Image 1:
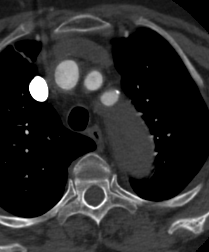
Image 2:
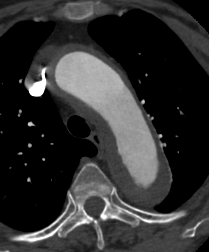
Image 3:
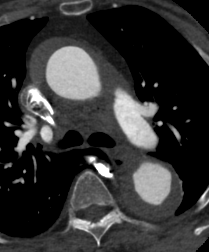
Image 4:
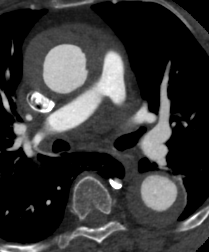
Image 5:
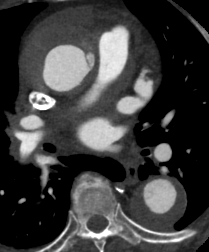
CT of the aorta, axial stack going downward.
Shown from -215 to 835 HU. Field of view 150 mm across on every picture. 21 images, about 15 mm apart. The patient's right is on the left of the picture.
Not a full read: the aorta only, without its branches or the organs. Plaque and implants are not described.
Images 1 to 5: ascending aorta, aortic arch and descending thoracic aorta.
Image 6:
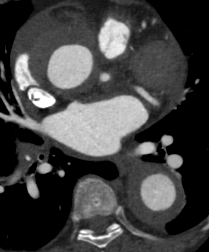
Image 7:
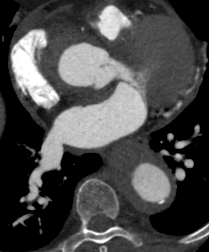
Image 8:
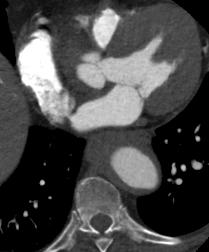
Images 6-8 pass through the ascending aorta and descending thoracic aorta.
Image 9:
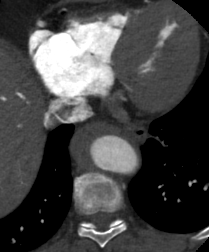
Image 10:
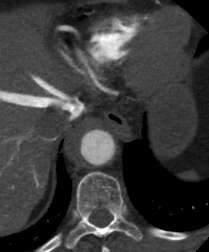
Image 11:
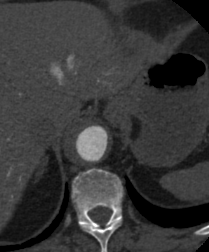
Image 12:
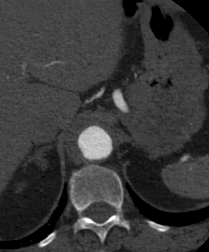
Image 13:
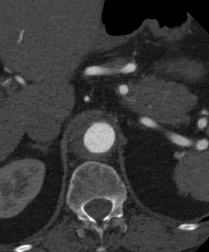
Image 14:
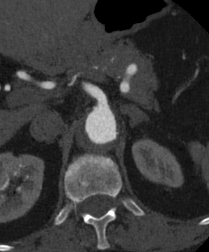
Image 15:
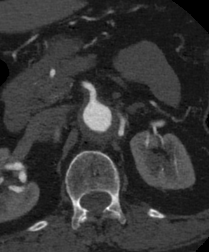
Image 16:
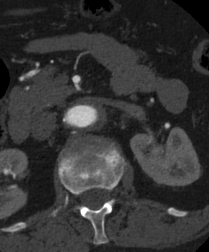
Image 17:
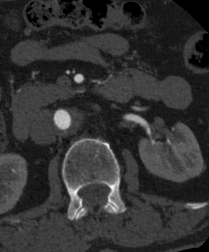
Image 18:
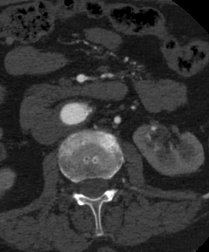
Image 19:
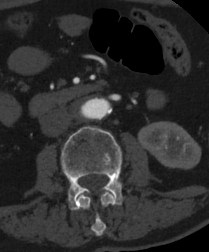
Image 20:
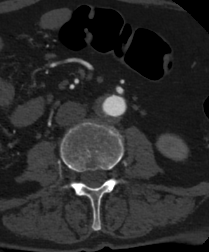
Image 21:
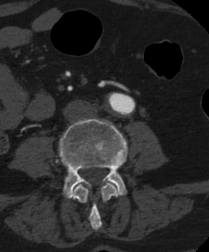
Images 18-21 pass through the abdominal aorta and aortic bifurcation.
Conclusion:
Arterial phase. Taken as a whole, the scan shows an untreated aortic dissection.